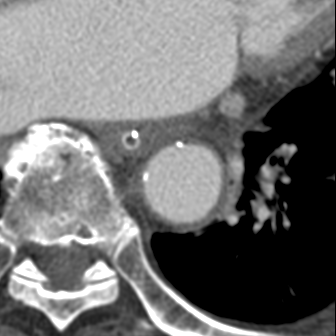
Axial CT angiogram image of the chest.
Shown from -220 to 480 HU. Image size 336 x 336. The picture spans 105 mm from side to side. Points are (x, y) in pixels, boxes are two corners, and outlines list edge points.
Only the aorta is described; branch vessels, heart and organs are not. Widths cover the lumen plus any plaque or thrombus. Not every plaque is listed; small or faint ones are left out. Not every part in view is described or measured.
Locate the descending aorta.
Outline (173, 139) (191, 139) (212, 149) (228, 176) (228, 193) (217, 215) (191, 230) (174, 230) (152, 219) (137, 193) (137, 175) (143, 161) (153, 149).
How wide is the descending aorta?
29 x 29 mm.
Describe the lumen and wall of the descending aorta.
Patent lumen: outline (176, 143) (182, 149) (188, 144) (206, 147) (219, 164) (222, 181) (217, 200) (204, 217) (193, 221) (171, 221) (163, 217) (148, 202) (144, 191) (143, 182) (149, 176) (148, 162) (161, 149). Non-calcified plaque or thrombus: (181, 226), on the right posterior side; (222, 197), on the left side. Wall calcification: (145, 177), on the right side; (179, 144), along the anterior wall.
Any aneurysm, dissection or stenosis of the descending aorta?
Single lumen, without aneurysm or stenosis.